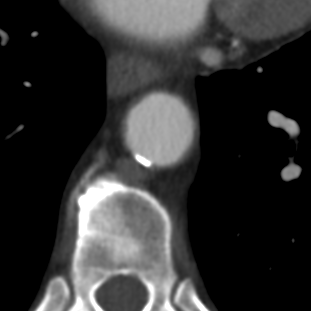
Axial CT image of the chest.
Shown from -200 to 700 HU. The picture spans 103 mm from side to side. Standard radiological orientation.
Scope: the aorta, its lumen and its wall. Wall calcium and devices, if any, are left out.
Aortic parts shown: descending aorta.
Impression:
Arterial phase. Attenuation in the aorta is near 380 HU. No aneurysm or dissection.